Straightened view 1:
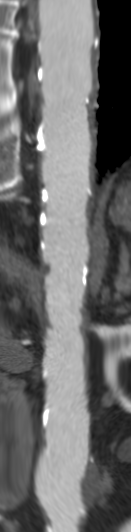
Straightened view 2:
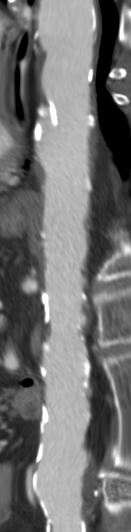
CT angiography: the aorta straightened along its center line, two perpendicular views.
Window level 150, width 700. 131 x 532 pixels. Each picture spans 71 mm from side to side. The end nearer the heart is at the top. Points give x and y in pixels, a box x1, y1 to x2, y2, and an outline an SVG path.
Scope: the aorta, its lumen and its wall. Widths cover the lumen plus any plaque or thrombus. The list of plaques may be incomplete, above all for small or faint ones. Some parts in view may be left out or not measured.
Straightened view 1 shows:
Aorta from the descending thoracic part to the abdominal part x1=34 y1=0 x2=99 y2=410: mildly dilated in the descending part, greatest width here about 33 mm. Non-calcified plaque or thrombus: outline M87 106L92 107L94 117L92 121L94 124L92 127L93 141L89 139L90 133L86 119Z; (x=92, y=173); outline M91 46L97 52L96 57L92 59L96 62L94 73L97 75L93 79L97 87L93 93L92 101L88 98L92 80L89 59Z. Wall calcification: (x=40, y=74); (x=40, y=139); (x=43, y=219); (x=43, y=245); (x=44, y=196); (x=84, y=280).
Abdominal aorta x1=32 y1=403 x2=100 y2=531: aneurysmal, greatest width here about 34 mm. Contrast-filled lumen: outline M81 403L84 405L88 420L86 462L78 481L80 502L84 512L77 518L76 531H52L50 530L52 521L37 494L36 484L40 463H45L42 456L47 449V420L52 409Z, about 300 HU. Non-calcified plaque or thrombus: (x=48, y=520); (x=80, y=524); (x=89, y=484). Wall calcification: (x=45, y=415).
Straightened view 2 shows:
Aorta from the descending thoracic part to the abdominal part x1=32 y1=0 x2=97 y2=407: mildly dilated in the descending part, up to about 34 mm wide on this picture. Non-calcified plaque or thrombus: (x=41, y=59); (x=90, y=138). Wall calcification: (x=38, y=131); (x=45, y=299); (x=53, y=112).
Abdominal aorta x1=33 y1=404 x2=99 y2=531: aneurysm, up to about 33 mm wide on this picture. Contrast-filled lumen: (x=61, y=467). Non-calcified plaque or thrombus: (x=88, y=486). Wall calcification: (x=39, y=456); (x=45, y=417); (x=48, y=529).
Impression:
Mild dilatation of the descending aorta. Aneurysm of the abdominal aorta. Calcified plaque and non-calcified plaque or thrombus.